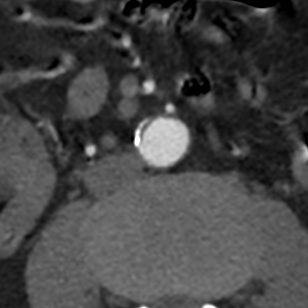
Axial CT angiogram image of the abdomen.
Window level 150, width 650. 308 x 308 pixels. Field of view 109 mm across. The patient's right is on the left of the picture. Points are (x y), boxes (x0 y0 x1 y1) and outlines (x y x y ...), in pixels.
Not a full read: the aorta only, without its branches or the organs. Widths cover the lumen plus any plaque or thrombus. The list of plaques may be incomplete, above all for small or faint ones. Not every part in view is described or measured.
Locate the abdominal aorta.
(133 117 189 166).
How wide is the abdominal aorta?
20 x 18 mm.
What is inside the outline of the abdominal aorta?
Patent lumen: near 330 HU. Wall calcification: (137 140), on the right side.
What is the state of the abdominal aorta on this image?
No aneurysm, dissection or stenosis.